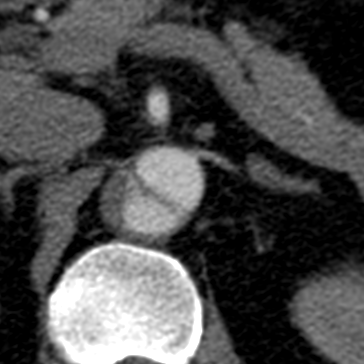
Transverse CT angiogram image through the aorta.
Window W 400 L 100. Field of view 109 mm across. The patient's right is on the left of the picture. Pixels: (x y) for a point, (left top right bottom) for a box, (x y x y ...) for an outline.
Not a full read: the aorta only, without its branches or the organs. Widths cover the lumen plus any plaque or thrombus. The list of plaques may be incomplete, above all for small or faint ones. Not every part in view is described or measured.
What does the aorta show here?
[{"segment": "aorta", "location": "(103 147 200 238)", "finding": "dissected, with a true and a false lumen", "size": "33 x 23 mm", "true lumen": "outline (157 147 175 147 197 158 200 181 196 199 183 214 144 186 136 174 136 162 149 149), along the left anterior wall", "false lumen": "outline (131 178 138 182 141 196 149 195 179 216 172 227 154 234 126 225 121 213 134 188 127 184), on the posterior side, near 170 HU", "non-calcified plaque or thrombus": "outline (117 172 128 178 120 215 124 226 141 232 141 238 117 231 103 210 103 193), along the right wall"}]